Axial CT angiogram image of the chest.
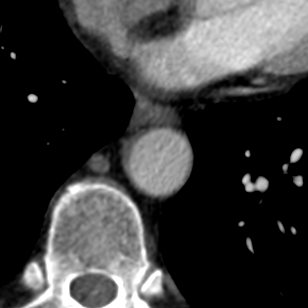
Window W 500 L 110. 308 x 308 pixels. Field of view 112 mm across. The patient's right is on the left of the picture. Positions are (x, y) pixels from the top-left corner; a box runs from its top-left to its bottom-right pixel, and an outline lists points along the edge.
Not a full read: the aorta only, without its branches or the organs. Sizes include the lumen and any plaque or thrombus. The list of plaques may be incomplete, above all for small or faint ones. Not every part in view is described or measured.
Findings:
Descending thoracic aorta (119, 128)-(192, 193): not aneurysmal, dissected or narrowed, 26 x 24 mm. Contrast-filled lumen: about 170 HU. Non-calcified wall material: outline (136, 132) (142, 136) (131, 147) (129, 160) (123, 165) (119, 151), on the right side.
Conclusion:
No aneurysm, dissection or stenosis here. Atherosclerosis, with non-calcified plaque or thrombus.